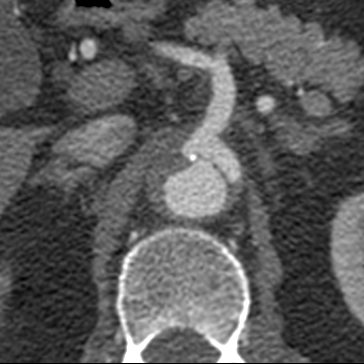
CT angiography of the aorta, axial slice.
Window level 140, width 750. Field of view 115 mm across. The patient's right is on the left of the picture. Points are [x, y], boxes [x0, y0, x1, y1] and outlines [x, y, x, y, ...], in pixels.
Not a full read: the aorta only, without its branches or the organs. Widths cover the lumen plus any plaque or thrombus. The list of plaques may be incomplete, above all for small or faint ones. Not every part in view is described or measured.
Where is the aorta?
Outline [201, 132, 219, 136, 221, 147, 234, 162, 238, 187, 221, 215, 203, 224, 178, 224, 154, 206, 148, 176, 163, 151].
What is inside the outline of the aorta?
True lumen: outline [195, 161, 210, 164, 219, 173, 225, 183, 225, 200, 215, 212, 210, 209, 198, 217, 178, 215, 167, 206, 164, 186, 170, 176, 177, 173, 185, 176, 184, 170], on the posterior side. False lumen: [171, 161], about 100 HU.
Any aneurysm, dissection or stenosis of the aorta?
Dissection, with two lumens.
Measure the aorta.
Diameter about 29 mm.